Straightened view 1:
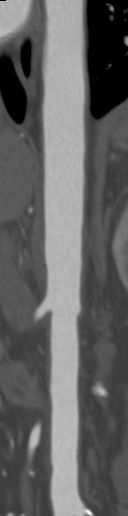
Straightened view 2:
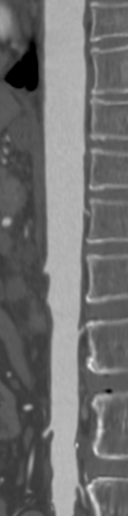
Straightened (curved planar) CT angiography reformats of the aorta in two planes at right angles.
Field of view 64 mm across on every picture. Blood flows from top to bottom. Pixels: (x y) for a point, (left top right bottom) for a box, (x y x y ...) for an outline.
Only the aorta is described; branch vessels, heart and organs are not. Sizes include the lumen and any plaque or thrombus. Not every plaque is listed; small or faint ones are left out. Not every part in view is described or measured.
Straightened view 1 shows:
Aorta from the descending thoracic part to the abdominal part (42 0 89 515): not aneurysmal, dissected or narrowed, greatest width here about 21 mm. Wall calcification: (88 512).
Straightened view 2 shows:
Aorta from the descending thoracic part to the abdominal part (43 0 86 515): no aneurysm, dissection or stenosis, up to about 21 mm wide on this picture.
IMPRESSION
No aneurysm, dissection or stenosis here. Atherosclerosis, with calcified plaque.